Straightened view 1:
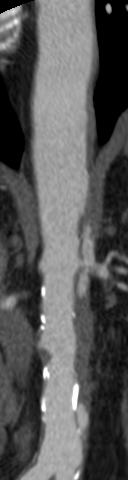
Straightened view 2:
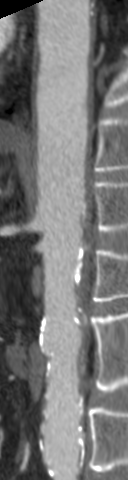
CT angiography: the aorta straightened along its center line, two perpendicular views.
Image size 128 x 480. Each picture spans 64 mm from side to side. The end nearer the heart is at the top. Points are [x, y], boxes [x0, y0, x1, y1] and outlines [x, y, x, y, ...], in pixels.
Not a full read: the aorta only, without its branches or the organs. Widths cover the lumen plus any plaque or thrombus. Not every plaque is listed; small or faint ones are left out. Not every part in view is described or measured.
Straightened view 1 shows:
[{"segment": "descending aorta", "location": "[36, 0, 93, 84]", "finding": "not aneurysmal, dissected or narrowed", "size": "up to about 26 mm wide on this picture"},
{"segment": "aorta from the descending thoracic part to the abdominal part", "location": "[26, 70, 97, 479]", "finding": "dissected, though this cut is not the best view of it", "size": "greatest width here about 30 mm", "true lumen": "outline [83, 80, 88, 182, 76, 225, 77, 252, 70, 250, 81, 265, 73, 274, 67, 313, 76, 347, 69, 402, 82, 455, 72, 479, 40, 479, 32, 468, 48, 432, 44, 390, 51, 387, 55, 357, 39, 345, 48, 321, 48, 272, 42, 261, 33, 102, 37, 85], near 250 HU", "false lumen": "outline [84, 271, 86, 272, 85, 291, 80, 295, 78, 284]; outline [79, 403, 84, 407, 86, 413, 84, 429, 76, 424]; outline [86, 227, 89, 228, 88, 236, 92, 241, 93, 256, 93, 261, 88, 267, 82, 263, 84, 260, 82, 246]", "non-calcified wall material": "outline [75, 272, 80, 273, 77, 292, 80, 296, 85, 294, 88, 297, 90, 311, 88, 314, 91, 316, 89, 340, 91, 345, 87, 359, 89, 373, 87, 407, 79, 401, 80, 385, 77, 371, 74, 369, 77, 347, 72, 322, 77, 317, 73, 307]; outline [90, 179, 93, 180, 93, 185, 90, 187, 92, 191, 91, 215, 95, 217, 95, 226, 92, 228, 89, 225, 86, 226, 83, 237, 79, 240, 77, 225, 84, 212, 87, 185]; outline [90, 75, 93, 77, 90, 101, 94, 115, 94, 143, 92, 153, 89, 155, 92, 171, 88, 172, 85, 142, 88, 116, 85, 104]", "wall calcification": "[43, 290]; [43, 319]; [43, 405]; [45, 372]; [74, 399]; [76, 476]"}]
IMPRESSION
Dissection of the descending aorta and abdominal aorta is only partly shown here. Aortic wall calcification.